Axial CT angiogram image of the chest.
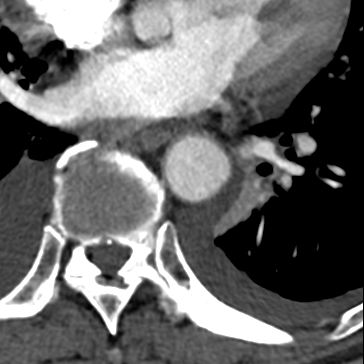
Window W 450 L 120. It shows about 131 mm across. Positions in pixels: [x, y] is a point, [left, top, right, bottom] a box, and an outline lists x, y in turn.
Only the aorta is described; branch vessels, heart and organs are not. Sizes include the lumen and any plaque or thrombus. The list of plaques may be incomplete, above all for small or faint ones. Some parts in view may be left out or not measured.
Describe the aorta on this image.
[{"segment": "descending thoracic aorta", "location": "[166, 136, 228, 200]", "finding": "no aneurysm, dissection or stenosis", "size": "diameter about 23 mm"}]